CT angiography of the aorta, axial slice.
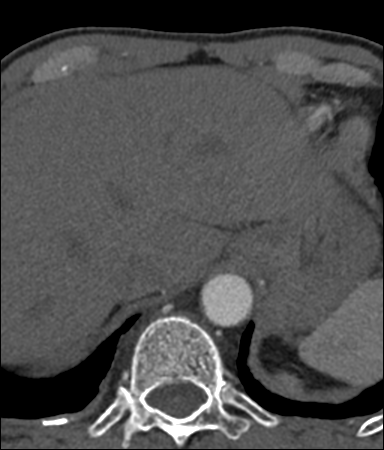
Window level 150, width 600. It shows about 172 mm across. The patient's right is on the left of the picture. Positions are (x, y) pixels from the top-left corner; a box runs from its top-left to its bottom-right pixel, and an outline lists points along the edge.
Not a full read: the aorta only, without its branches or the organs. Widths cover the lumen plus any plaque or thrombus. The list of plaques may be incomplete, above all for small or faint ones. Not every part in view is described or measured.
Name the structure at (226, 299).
Contrast-filled lumen of the aorta.
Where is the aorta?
Outline (218, 276) (237, 276) (249, 289) (251, 302) (246, 313) (236, 323) (216, 323) (206, 313) (203, 301) (204, 288).
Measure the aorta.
22 x 22 mm.
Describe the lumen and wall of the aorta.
Contrast-filled lumen: about 240 HU.
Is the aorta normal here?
Single lumen, without aneurysm or stenosis.